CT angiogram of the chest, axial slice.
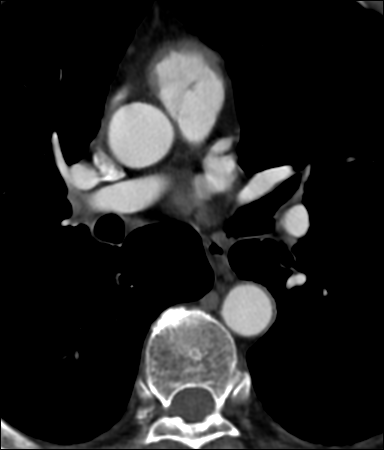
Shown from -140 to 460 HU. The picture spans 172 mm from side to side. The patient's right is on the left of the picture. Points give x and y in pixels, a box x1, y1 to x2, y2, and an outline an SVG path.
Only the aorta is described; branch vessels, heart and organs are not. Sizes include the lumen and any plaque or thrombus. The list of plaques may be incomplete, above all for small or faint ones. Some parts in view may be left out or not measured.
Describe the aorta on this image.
Ascending aorta: x1=110 y1=104 x2=171 y2=165
- finding: single lumen, without aneurysm or stenosis
- size: diameter about 28 mm
Descending aorta: x1=224 y1=287 x2=270 y2=333
- finding: single lumen, without aneurysm or stenosis
- size: measuring 22 by 21 mm